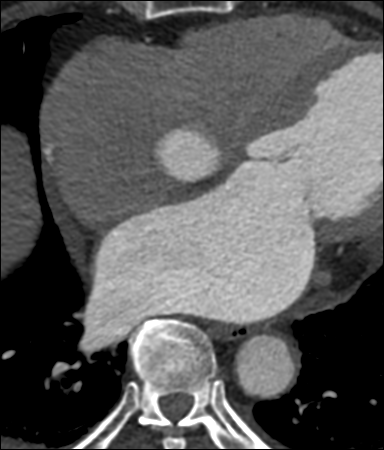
CT angiography of the chest, axial slice.
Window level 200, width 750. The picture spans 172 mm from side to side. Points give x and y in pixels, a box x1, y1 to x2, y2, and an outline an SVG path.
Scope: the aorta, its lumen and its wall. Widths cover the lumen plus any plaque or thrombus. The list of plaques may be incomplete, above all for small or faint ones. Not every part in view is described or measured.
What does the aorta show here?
[{"segment": "descending thoracic aorta", "location": "x1=239 y1=333 x2=299 y2=395", "finding": "not aneurysmal, dissected or narrowed", "size": "30 x 26 mm", "non-calcified wall material": "(x=293, y=353), on the left anterior side, near 50 HU"}]